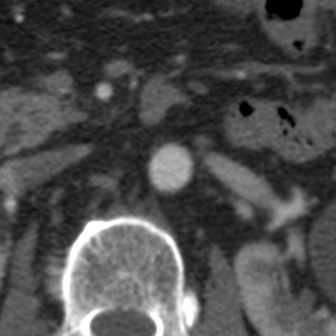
Axial CT angiography image of the abdomen.
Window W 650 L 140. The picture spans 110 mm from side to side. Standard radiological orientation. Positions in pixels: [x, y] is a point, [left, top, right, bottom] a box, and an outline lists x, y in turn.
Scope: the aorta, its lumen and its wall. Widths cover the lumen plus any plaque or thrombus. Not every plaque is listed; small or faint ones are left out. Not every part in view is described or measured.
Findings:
Abdominal aorta outline [166, 146, 181, 148, 189, 158, 189, 175, 178, 188, 160, 188, 151, 179, 151, 161]: not aneurysmal, dissected or narrowed, measuring 15 by 13 mm. Contrast-filled lumen: near 240 HU.
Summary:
No aneurysm, dissection or stenosis here.